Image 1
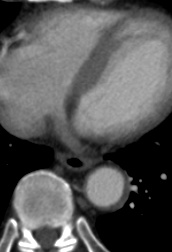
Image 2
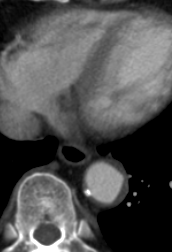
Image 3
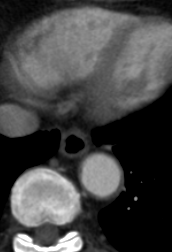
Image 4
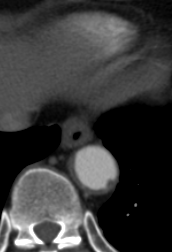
Axial CT angiogram series of the aorta from top to bottom.
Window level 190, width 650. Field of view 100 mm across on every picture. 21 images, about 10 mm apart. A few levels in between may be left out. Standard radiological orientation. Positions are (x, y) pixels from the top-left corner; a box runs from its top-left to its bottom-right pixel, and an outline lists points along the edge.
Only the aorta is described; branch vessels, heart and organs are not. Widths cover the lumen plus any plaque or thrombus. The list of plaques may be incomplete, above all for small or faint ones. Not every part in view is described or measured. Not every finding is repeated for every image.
Image 4. Descending aorta outline (81, 145) (95, 145) (102, 148) (111, 156) (114, 162) (117, 169) (117, 184) (105, 196) (90, 195) (79, 187) (70, 172) (70, 156): single lumen, without aneurysm or stenosis, short axis about 26 mm (oblique cut). Patent lumen: (94, 166). Non-calcified plaque or thrombus: (112, 184), on the left posterior side.
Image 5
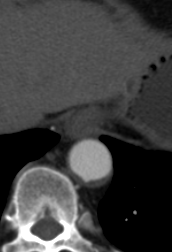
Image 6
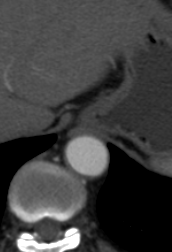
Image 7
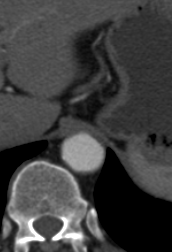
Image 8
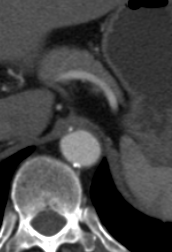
Image 6. Descending aorta outline (80, 136) (95, 138) (106, 150) (104, 167) (99, 173) (91, 177) (75, 175) (65, 160) (67, 145) (74, 138): no aneurysm, dissection or stenosis, 25 x 24 mm.
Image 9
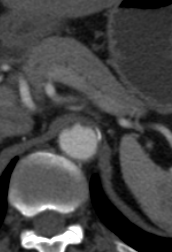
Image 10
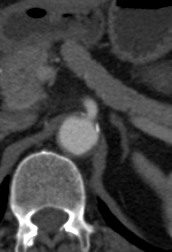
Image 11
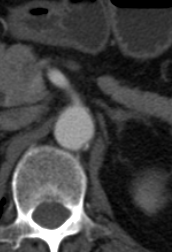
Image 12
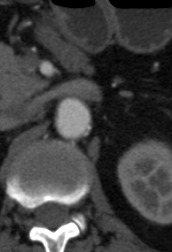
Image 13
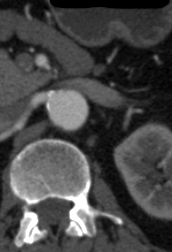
Image 10. Aorta outline (80, 113) (92, 113) (94, 115) (94, 119) (99, 125) (97, 147) (86, 158) (72, 158) (64, 152) (58, 143) (58, 129) (69, 117): single lumen, without aneurysm or stenosis, diameter about 26 mm. Patent lumen: (78, 135). Non-calcified plaque or thrombus: (88, 153), along the posterior wall.
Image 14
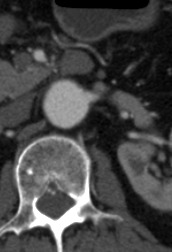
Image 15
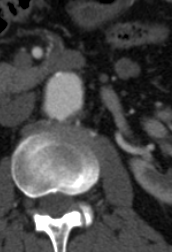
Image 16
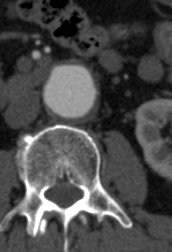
Image 16. Abdominal aorta outline (69, 61) (79, 62) (87, 66) (96, 75) (101, 89) (100, 100) (95, 110) (87, 118) (73, 122) (55, 118) (44, 106) (41, 95) (42, 83) (49, 71) (58, 64): aneurysmal, diameter about 35 mm. Patent lumen: (70, 91). Non-calcified plaque or thrombus: (71, 63), on the anterior side; (97, 85), on the left side.
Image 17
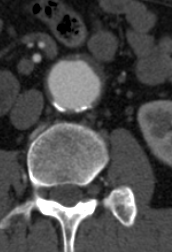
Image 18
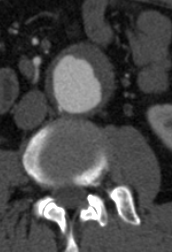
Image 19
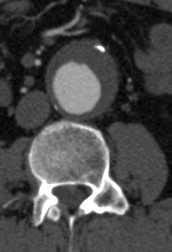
Image 18. Abdominal aorta outline (73, 46) (87, 46) (99, 52) (106, 60) (112, 73) (112, 88) (107, 99) (99, 106) (83, 114) (69, 114) (60, 111) (52, 103) (47, 92) (47, 78) (51, 64) (59, 54): aneurysmal dilatation, measuring 41 by 38 mm. Patent lumen: (75, 86). Non-calcified plaque or thrombus: (101, 69), on the left anterior side.
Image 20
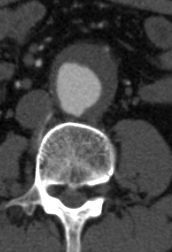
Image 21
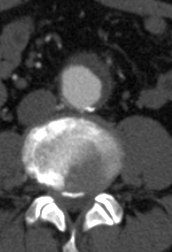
Image 21. Abdominal aorta outline (78, 53) (94, 53) (98, 55) (106, 63) (111, 76) (111, 90) (93, 112) (79, 112) (75, 108) (67, 106) (62, 100) (59, 72) (65, 63): aneurysmal dilatation, 35 x 31 mm. Patent lumen: (80, 87), on the right posterior side. Non-calcified plaque or thrombus: (95, 64), on the left anterior side. Wall calcification: (90, 109), on the posterior side.
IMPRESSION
Aneurysm of the abdominal aorta, seen from images 16 to 21, widest on image 19 (short axis about 42 mm). Calcified plaque and non-calcified plaque or thrombus.